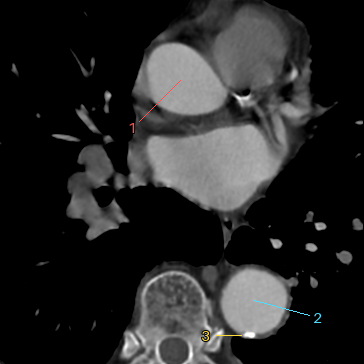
Transverse CT angiogram image through the chest.
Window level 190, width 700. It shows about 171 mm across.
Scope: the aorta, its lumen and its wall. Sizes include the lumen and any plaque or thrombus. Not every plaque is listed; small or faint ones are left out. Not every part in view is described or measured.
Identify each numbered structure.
1. Contrast-filled lumen of the proximal ascending aorta.
2. Contrast-filled lumen of the descending aorta.
3. Calcified plaque in the descending aorta.
Mild dilatation of the descending aorta. Atherosclerosis, with aortic wall calcification.